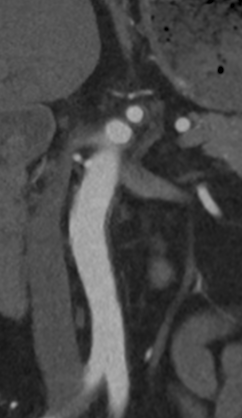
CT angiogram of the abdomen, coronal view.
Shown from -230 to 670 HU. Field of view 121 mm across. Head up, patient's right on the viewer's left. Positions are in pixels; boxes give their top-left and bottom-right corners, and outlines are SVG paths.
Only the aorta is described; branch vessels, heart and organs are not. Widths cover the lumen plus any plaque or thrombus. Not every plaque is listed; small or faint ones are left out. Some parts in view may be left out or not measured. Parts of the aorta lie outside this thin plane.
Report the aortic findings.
[{"segment": "abdominal aorta", "location": "outline M111 121H120L128 128L125 140L115 144L119 170L107 207L112 210L108 223L111 237L107 258L120 309L125 374H85L92 354L93 314L71 244L70 212L86 174V162L105 146L101 137Z", "finding": "not aneurysmal, dissected or narrowed", "size": "greatest width here about 20 mm", "non-calcified wall material": "(x=108, y=215), about 60 HU"}]